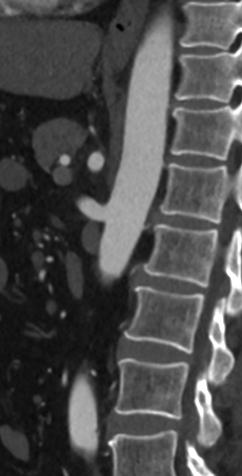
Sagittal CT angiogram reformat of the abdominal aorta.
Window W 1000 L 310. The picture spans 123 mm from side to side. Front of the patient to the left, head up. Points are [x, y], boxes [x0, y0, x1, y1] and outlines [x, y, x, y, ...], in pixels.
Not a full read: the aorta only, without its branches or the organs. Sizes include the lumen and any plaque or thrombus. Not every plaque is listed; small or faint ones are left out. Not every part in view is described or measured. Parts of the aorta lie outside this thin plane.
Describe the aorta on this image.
Aorta from the descending thoracic part to the abdominal part outline [162, 21, 168, 21, 172, 41, 163, 165, 144, 226, 132, 252, 120, 275, 106, 280, 99, 266, 105, 222, 97, 219, 97, 211, 99, 204, 105, 205, 109, 201, 120, 168, 129, 84, 136, 55, 146, 36]: no aneurysm, dissection or stenosis, greatest width here about 21 mm.
Abdominal aorta [69, 374, 98, 440]: no aneurysm, dissection or stenosis, greatest width here about 14 mm.